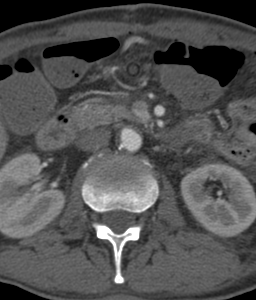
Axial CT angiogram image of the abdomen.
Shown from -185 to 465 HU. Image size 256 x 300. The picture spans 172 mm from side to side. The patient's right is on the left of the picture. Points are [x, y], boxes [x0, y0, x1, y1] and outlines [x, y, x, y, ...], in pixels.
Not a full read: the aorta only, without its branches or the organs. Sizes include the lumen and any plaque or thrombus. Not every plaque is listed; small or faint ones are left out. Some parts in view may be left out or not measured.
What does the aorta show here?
Abdominal aorta [116, 127, 141, 152]: no aneurysm, dissection or stenosis, about 17 mm across. Lumen: [130, 140].